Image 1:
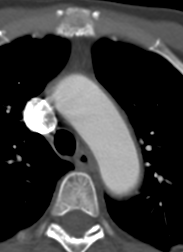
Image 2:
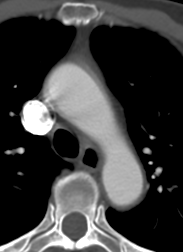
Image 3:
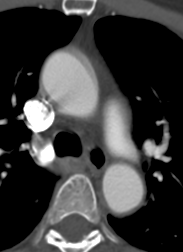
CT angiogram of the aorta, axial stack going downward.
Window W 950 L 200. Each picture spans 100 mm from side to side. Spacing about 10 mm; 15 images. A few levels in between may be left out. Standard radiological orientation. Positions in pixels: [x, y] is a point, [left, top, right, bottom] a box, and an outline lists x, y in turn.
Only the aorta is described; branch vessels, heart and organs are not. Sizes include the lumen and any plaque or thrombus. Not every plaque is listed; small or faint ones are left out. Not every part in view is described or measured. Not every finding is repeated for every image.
Image 3. Ascending aorta outline [59, 51, 84, 56, 94, 72, 97, 99, 95, 108, 88, 115, 62, 113, 59, 110, 59, 104, 49, 98, 43, 87, 43, 68, 49, 58]: no aneurysm, dissection or stenosis, short axis about 28 mm (oblique cut). Descending aorta outline [113, 164, 128, 165, 137, 173, 142, 183, 142, 196, 138, 204, 127, 211, 114, 211, 108, 205, 103, 193, 103, 177, 106, 170]: no aneurysm, dissection or stenosis, measuring 27 by 22 mm.
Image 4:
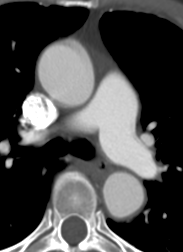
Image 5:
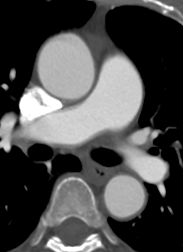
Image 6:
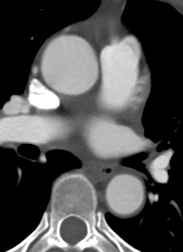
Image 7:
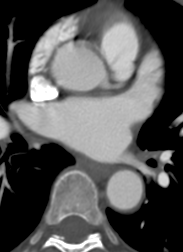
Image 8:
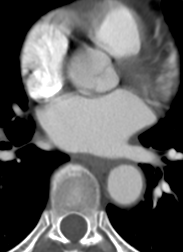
Image 8. Ascending aorta [74, 74]: no dissection or stenosis seen. Descending aorta outline [120, 165, 132, 165, 138, 170, 142, 179, 142, 187, 138, 196, 128, 204, 122, 204, 113, 199, 107, 190, 110, 172]: no aneurysm, dissection or stenosis, 22 x 19 mm.
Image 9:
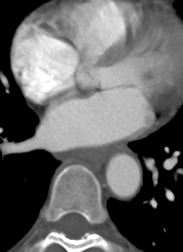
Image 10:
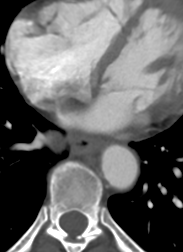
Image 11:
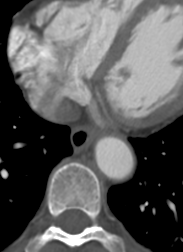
Image 9. Descending aorta outline [117, 154, 127, 154, 138, 165, 139, 182, 131, 195, 120, 196, 107, 183, 108, 164]: no aneurysm, dissection or stenosis, about 18 mm wide, cut at a slant.
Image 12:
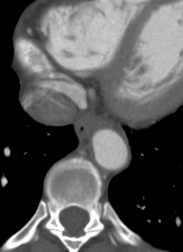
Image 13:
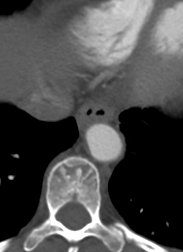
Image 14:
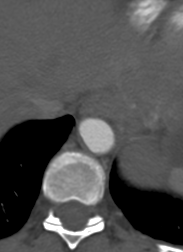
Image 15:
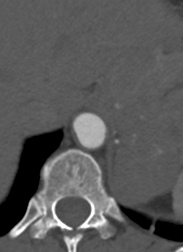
Image 15. Aorta outline [81, 114, 93, 114, 104, 124, 106, 137, 100, 145, 87, 147, 80, 145, 74, 139, 74, 121]: single lumen, without aneurysm or stenosis, diameter about 19 mm.
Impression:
No aneurysm, dissection or stenosis on these images. Atherosclerosis, with non-calcified plaque or thrombus.